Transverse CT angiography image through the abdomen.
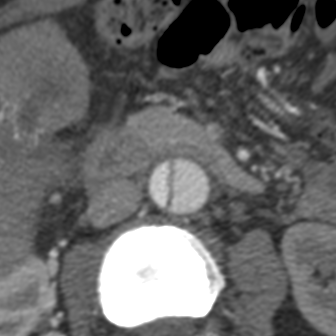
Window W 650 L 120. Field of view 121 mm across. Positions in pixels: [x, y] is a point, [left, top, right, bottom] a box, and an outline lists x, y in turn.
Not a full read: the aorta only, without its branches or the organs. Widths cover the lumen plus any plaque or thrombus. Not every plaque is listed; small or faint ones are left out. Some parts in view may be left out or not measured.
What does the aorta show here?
Abdominal aorta outline [174, 161, 193, 163, 206, 177, 206, 197, 195, 210, 174, 212, 159, 206, 151, 196, 153, 171, 160, 164]: dissection, measuring 21 by 19 mm. True lumen: outline [163, 163, 169, 165, 169, 191, 165, 204, 160, 206, 151, 196, 150, 179, 153, 171], on the right side, about 290 HU. False lumen: outline [177, 161, 193, 163, 206, 177, 205, 200, 189, 212, 171, 209], along the left wall, near 250 HU.